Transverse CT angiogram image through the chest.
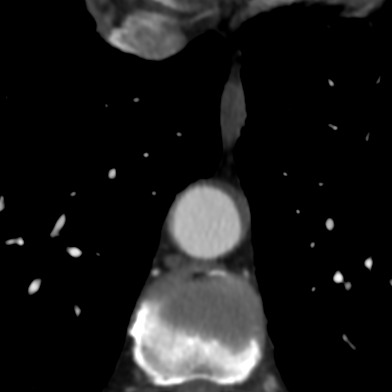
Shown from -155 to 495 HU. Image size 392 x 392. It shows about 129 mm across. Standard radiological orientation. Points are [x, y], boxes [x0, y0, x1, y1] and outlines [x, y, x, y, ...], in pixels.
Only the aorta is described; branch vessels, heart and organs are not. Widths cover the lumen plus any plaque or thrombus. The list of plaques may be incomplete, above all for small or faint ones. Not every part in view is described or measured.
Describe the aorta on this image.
Descending aorta [173, 183, 247, 257]: single lumen, without aneurysm or stenosis, about 25 mm across. Non-calcified plaque or thrombus: outline [216, 183, 233, 187, 243, 197, 247, 206, 245, 234, 240, 233, 240, 218, 232, 200, 215, 188], on the left anterior side.